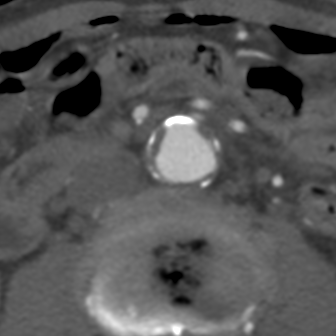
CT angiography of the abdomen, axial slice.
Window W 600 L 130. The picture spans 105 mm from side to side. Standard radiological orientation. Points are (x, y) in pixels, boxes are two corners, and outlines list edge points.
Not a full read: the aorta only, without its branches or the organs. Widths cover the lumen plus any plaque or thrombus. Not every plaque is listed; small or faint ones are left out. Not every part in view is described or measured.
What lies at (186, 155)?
Lumen of the abdominal aorta.
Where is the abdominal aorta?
(147, 115)-(217, 185).
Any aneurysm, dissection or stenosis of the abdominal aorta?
Non-enhancing wall thickening beside the lumen.
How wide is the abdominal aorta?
Measuring 23 by 22 mm.
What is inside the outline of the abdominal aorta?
Lumen: (186, 155), taking 60% of the vessel's area, near 270 HU. Wall thickening: outline (160, 126) (165, 128) (165, 135) (154, 159) (157, 169) (152, 170) (147, 159) (147, 143), on the right side; (203, 129), on the left anterior side. Wall calcification: (180, 119), along the anterior wall.